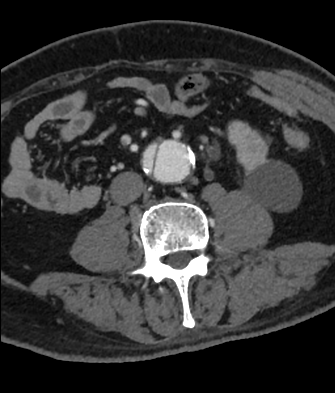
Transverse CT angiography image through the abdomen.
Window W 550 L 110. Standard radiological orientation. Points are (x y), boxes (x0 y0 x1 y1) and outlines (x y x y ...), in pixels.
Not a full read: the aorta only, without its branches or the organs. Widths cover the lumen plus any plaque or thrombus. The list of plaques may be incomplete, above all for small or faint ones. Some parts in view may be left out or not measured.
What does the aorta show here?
[{"segment": "abdominal aorta", "location": "outline (174 139 193 148 195 167 180 181 164 182 157 180 154 176 147 176 141 170 140 163 145 150 153 143)", "finding": "dissection, with two lumens", "true lumen": "(148 157), along the right wall, near 230 HU", "false lumen": "(172 162), about 240 HU", "wall calcification": "(146 171), along the right wall; (192 160), on the left side"}]